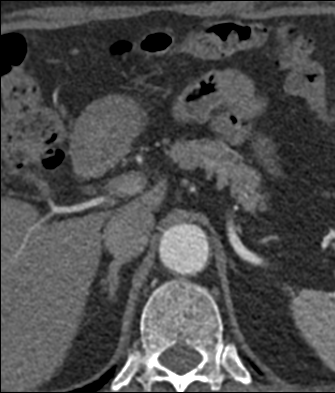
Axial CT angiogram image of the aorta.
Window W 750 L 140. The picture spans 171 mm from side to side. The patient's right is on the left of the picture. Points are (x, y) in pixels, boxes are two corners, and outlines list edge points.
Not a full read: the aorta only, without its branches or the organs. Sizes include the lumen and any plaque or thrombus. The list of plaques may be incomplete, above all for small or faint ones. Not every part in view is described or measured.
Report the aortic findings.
[{"segment": "aorta", "location": "outline (176, 225) (194, 225) (205, 236) (206, 260) (197, 270) (178, 271) (162, 260) (161, 240) (164, 233)", "finding": "not aneurysmal, dissected or narrowed", "size": "about 25 mm across"}]